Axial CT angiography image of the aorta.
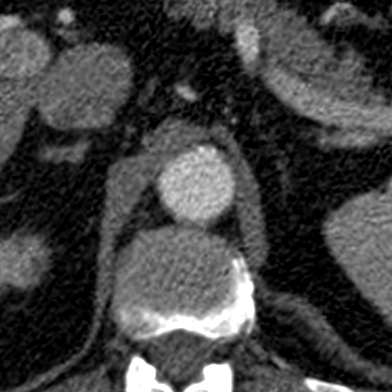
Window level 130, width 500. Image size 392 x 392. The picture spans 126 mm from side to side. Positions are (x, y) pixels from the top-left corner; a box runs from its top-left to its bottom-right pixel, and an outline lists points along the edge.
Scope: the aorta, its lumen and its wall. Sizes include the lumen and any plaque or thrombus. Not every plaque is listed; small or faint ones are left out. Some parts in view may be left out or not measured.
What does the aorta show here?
Aorta (160, 147)-(232, 219): no aneurysm, dissection or stenosis, diameter about 23 mm. Contrast-filled lumen: about 220 HU.